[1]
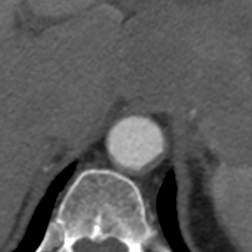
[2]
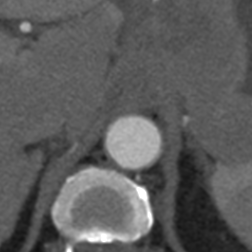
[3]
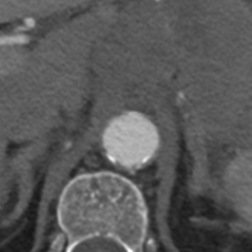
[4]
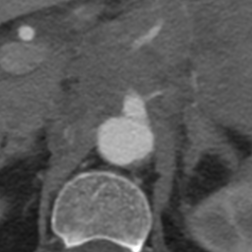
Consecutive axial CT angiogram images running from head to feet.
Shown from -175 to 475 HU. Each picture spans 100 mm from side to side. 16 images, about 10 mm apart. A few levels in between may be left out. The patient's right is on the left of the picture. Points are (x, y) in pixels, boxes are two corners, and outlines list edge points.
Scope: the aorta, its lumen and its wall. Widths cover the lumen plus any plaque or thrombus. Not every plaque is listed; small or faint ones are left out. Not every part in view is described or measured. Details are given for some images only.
Image 4. Aorta (98, 110)-(151, 163): single lumen, without aneurysm or stenosis, 23 x 20 mm.
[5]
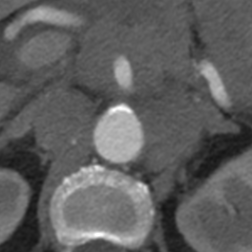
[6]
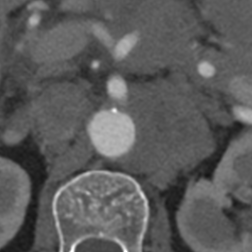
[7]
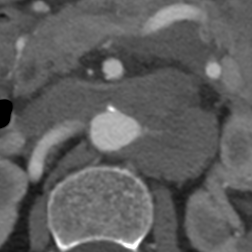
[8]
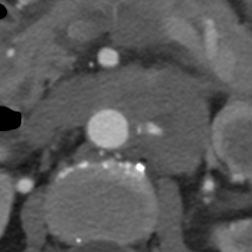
Image 5. Abdominal aorta (95, 105)-(141, 161): not aneurysmal, dissected or narrowed, measuring 23 by 19 mm. Wall calcification: (120, 108), along the anterior wall.
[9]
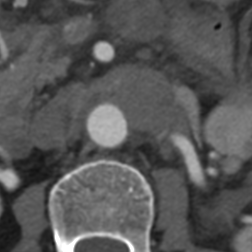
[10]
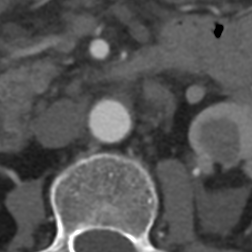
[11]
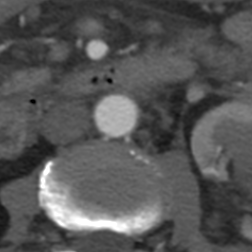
Image 11. Abdominal aorta (96, 96)-(134, 134): no aneurysm, dissection or stenosis, about 16 mm across.
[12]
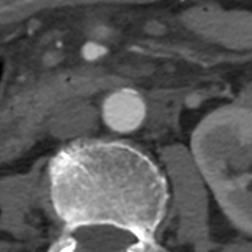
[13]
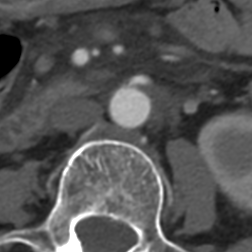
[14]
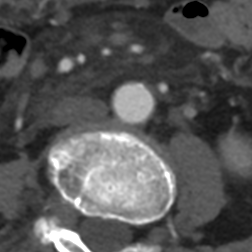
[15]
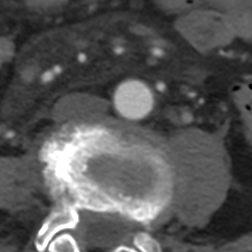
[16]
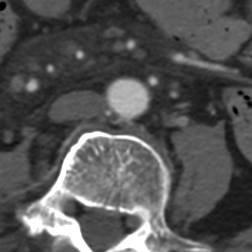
Image 12. Abdominal aorta (105, 90)-(143, 129): no aneurysm, dissection or stenosis, 17 x 16 mm.
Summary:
No aneurysm, dissection or stenosis on these images. Atherosclerosis, with calcified and non-calcified wall material.